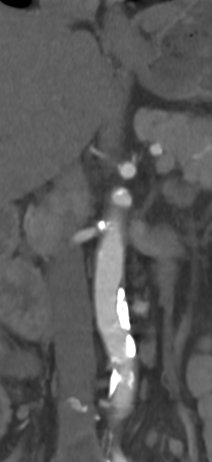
Coronal CT angiogram reformat of the abdominal aorta.
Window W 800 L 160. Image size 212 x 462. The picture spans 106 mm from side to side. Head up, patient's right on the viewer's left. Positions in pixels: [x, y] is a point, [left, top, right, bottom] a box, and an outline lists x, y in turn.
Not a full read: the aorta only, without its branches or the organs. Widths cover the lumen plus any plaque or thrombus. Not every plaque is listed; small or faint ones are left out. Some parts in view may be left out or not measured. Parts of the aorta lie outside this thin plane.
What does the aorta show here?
Abdominal aorta [96, 221, 134, 405]: not aneurysmal, dissected or narrowed, up to about 16 mm wide on this picture. Lumen: [109, 276]. Calcified plaque: [101, 224]; [114, 358]; [114, 377]; [121, 294]; [130, 381]; [131, 346].